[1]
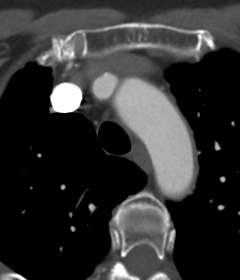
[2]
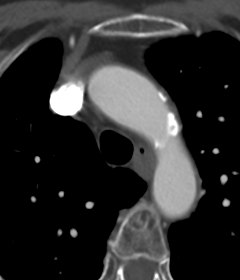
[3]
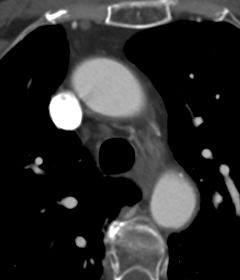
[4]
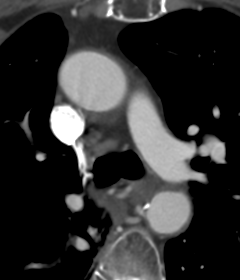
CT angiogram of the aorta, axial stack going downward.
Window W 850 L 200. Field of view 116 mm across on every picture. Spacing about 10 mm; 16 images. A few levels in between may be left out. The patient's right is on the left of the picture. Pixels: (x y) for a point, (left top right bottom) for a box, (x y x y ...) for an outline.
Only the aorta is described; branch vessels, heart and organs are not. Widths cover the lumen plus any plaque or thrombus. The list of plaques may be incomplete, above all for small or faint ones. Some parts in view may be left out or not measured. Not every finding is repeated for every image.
Image 1. Aortic arch outline (129 79 139 80 157 90 171 105 185 128 190 145 192 168 188 183 179 192 167 192 159 183 146 143 121 116 116 105 116 95 123 83): not aneurysmal, dissected or narrowed, cut lengthwise, about 21 mm wide.
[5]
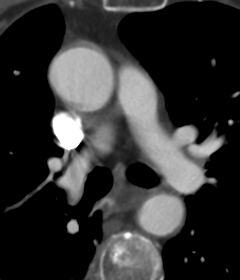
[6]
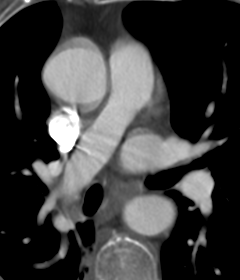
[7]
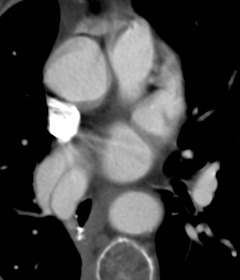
Image 6. Proximal ascending aorta outline (75 48 96 51 100 55 104 66 104 93 99 100 93 100 90 103 65 100 54 92 44 79 47 65 61 52): single lumen, without aneurysm or stenosis, diameter about 28 mm. Descending aorta outline (136 198 158 198 167 201 171 207 171 218 167 225 152 234 134 229 126 221 125 211): not aneurysmal, dissected or narrowed, about 18 mm wide, cut at a slant.
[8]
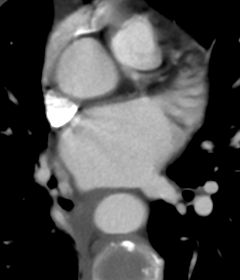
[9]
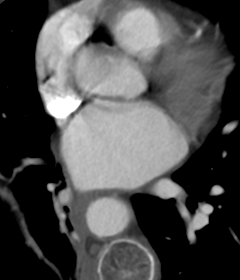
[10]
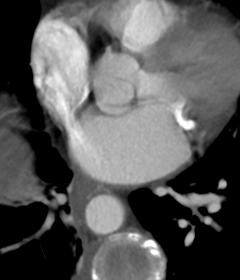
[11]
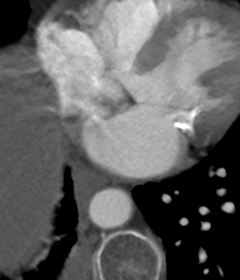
Image 11. Descending aorta outline (105 190 120 191 128 201 128 214 119 224 100 225 91 217 91 202 98 193): single lumen, without aneurysm or stenosis, 19 x 17 mm.
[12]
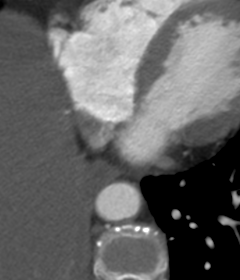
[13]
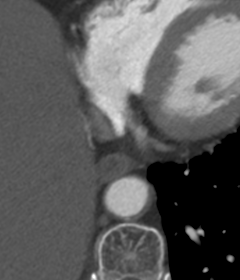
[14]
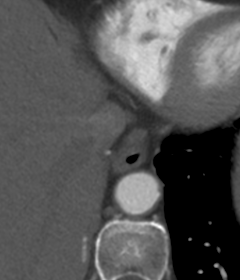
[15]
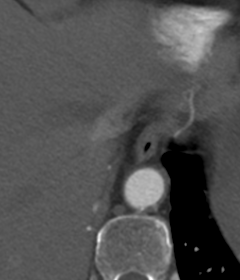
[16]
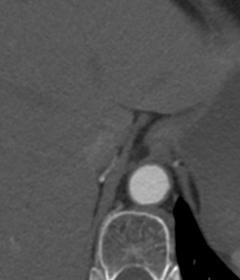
Image 12. Descending aorta outline (112 185 128 185 135 190 138 205 129 216 108 218 98 210 100 194): single lumen, without aneurysm or stenosis, 20 x 16 mm.
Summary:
No aneurysm, dissection or stenosis on these images. Atherosclerosis, with calcified and non-calcified wall material.